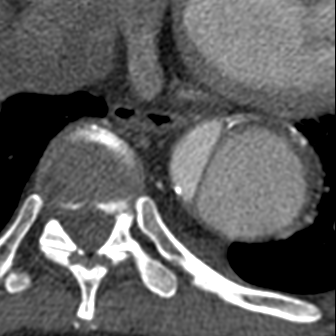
Transverse CT angiogram image through the chest.
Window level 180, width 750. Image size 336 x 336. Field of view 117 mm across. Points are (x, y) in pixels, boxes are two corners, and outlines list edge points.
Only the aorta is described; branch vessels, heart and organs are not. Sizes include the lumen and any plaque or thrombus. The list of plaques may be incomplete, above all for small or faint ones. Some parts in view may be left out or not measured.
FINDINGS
Descending thoracic aorta (168, 113)-(318, 242): aneurysm with dissection, measuring 54 by 45 mm. True lumen: (189, 159), on the right side, near 290 HU. False lumen: outline (253, 128) (265, 129) (271, 135) (285, 139) (301, 165) (304, 201) (290, 224) (271, 232) (265, 228) (263, 234) (229, 238) (199, 214) (197, 191) (217, 148) (227, 139), near 200 HU. Non-calcified plaque or thrombus: outline (177, 198) (190, 204) (195, 202) (198, 214) (212, 229) (207, 230) (194, 222) (178, 207), on the right posterior side; outline (250, 117) (269, 117) (285, 123) (298, 146) (316, 160) (318, 181) (305, 182) (303, 166) (283, 136) (254, 126) (242, 134) (232, 131) (234, 125), on the left anterior side; outline (306, 184) (317, 186) (318, 193) (304, 220) (280, 238) (255, 242) (256, 235) (276, 230) (281, 233) (283, 227) (292, 224) (305, 201), on the left posterior side. Wall calcification: (178, 190), on the right side.
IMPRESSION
Aneurysm with dissection of the descending thoracic aorta. Aortic wall calcification.